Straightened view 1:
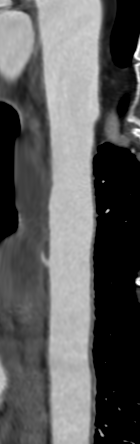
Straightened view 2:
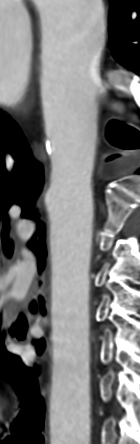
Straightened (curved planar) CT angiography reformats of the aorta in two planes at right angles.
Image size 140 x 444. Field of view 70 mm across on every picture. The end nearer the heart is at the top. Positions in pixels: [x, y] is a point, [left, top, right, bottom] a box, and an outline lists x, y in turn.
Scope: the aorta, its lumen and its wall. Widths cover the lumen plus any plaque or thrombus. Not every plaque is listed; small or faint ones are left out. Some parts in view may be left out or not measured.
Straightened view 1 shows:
Aorta from the ascending part to the descending thoracic part outline [35, 0, 100, 0, 101, 3, 97, 41, 98, 109, 92, 128, 89, 175, 93, 230, 88, 258, 88, 330, 92, 334, 90, 367, 94, 388, 89, 402, 87, 443, 53, 443, 49, 360, 51, 284, 47, 263, 52, 139]: not aneurysmal, dissected or narrowed, greatest width here about 30 mm.
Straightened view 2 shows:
Aorta from the ascending part to the descending thoracic part outline [32, 0, 101, 0, 104, 7, 98, 69, 106, 87, 96, 98, 90, 178, 88, 443, 51, 443, 50, 436, 52, 261, 45, 195, 52, 161, 45, 144, 41, 96, 41, 22]: not aneurysmal, dissected or narrowed, greatest width here about 31 mm. Wall calcification: [48, 148].
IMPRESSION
No aneurysm, dissection or stenosis here. Atherosclerosis, with calcified plaque.